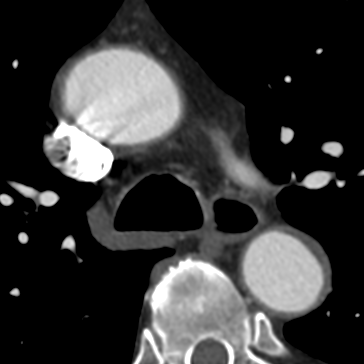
Axial CT angiography image of the chest.
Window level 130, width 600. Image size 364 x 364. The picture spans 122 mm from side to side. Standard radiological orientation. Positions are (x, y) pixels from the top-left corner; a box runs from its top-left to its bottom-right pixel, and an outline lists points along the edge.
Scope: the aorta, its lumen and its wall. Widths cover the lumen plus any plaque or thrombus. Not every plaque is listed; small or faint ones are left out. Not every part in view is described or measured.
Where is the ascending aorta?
(63, 48)-(181, 143).
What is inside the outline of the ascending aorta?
Patent lumen: about 310 HU.
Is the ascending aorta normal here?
Single lumen, without dissection or stenosis; this cut does not show the true width.
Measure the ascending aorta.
About 32 mm wide, cut at a slant.
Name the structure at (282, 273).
Patent lumen of the descending thoracic aorta.
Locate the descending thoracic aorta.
(244, 224)-(331, 314).
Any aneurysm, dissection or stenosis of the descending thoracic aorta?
Single lumen, without aneurysm or stenosis.
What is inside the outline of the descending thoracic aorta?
Patent lumen: (282, 273). Non-calcified wall material: outline (279, 224) (288, 224) (308, 234) (325, 251) (331, 265) (331, 285) (324, 296) (320, 295) (324, 285) (320, 263) (297, 238) (278, 231), along the left anterior wall.
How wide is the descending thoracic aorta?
Diameter about 30 mm.